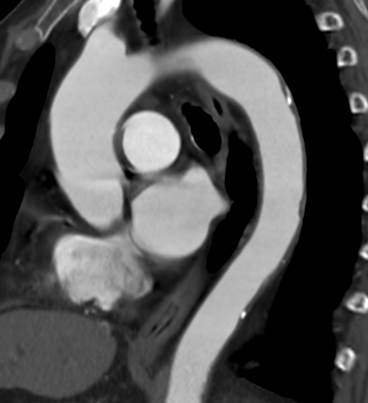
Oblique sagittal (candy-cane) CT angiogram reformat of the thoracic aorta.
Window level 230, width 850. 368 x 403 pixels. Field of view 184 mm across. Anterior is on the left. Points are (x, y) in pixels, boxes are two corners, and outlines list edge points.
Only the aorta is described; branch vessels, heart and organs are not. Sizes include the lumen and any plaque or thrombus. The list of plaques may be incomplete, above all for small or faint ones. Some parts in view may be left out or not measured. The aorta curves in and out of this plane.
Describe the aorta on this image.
[{"segment": "ascending aorta", "location": "outline (95, 43) (122, 43) (127, 58) (146, 56) (150, 63) (153, 63) (153, 74) (146, 86) (124, 108) (115, 123) (111, 136) (111, 149) (118, 165) (117, 173) (61, 174) (53, 149) (52, 106) (59, 88) (81, 57) (86, 45)", "finding": "no aneurysm, dissection or stenosis", "size": "up to about 33 mm wide on this picture"},
{"segment": "aorta from the arch to the diaphragm", "location": "outline (214, 40) (257, 56) (286, 86) (299, 118) (305, 202) (288, 243) (286, 262) (247, 314) (236, 321) (209, 363) (204, 397) (199, 402) (167, 402) (185, 333) (209, 293) (251, 241) (264, 204) (264, 164) (249, 113) (186, 57) (187, 50)", "finding": "not aneurysmal, dissected or narrowed", "size": "greatest width here about 23 mm", "non-calcified wall material": "(258, 292); (293, 110); (301, 205)", "wall calcification": "(243, 314)"}]